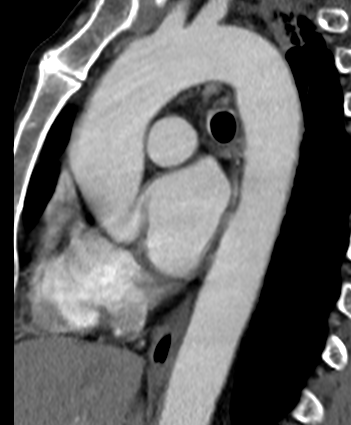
CT angiogram, oblique sagittal view along the aortic arch.
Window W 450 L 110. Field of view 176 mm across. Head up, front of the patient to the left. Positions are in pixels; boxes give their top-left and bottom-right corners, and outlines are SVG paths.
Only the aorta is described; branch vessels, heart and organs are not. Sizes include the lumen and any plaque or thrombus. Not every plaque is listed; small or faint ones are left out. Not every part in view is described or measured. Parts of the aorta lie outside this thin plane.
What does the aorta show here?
Aorta from the ascending part to the descending thoracic part x1=70 y1=5 x2=303 y2=424: wider than usual in the descending part, up to about 32 mm wide on this picture. Non-calcified plaque or thrombus: (x=240, y=192); outline M242 130L246 133L247 140V149L244 153L247 164L244 169L241 168L243 163L241 148L244 146L241 141L244 136L241 133Z; outline M294 159L297 160L295 175L290 188L289 200L286 201L285 190Z.